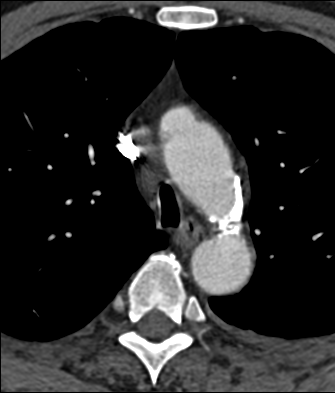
Axial CT angiogram image of the upper chest.
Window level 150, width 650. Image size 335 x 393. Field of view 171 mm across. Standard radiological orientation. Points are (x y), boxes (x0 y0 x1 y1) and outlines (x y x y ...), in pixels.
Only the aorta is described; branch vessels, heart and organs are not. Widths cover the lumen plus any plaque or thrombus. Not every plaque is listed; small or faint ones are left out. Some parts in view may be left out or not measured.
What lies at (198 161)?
Contrast-filled lumen of the aortic arch.
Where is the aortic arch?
Outline (186 115 208 124 218 134 227 149 231 169 240 178 243 211 239 234 249 253 249 273 239 286 230 291 207 291 195 279 195 250 216 236 217 224 211 222 202 207 179 187 166 166 166 139 161 129).
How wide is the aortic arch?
Cut lengthwise, about 30 mm wide.
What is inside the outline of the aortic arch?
Contrast-filled lumen: near 280 HU. Calcified plaque: (237 212).
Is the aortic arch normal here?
Single lumen, without aneurysm or stenosis.